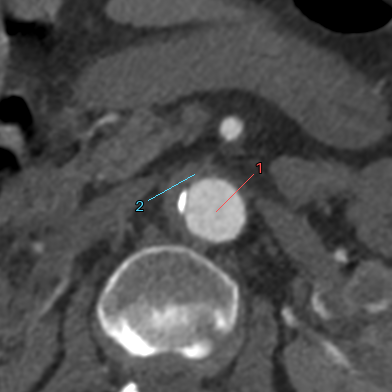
Transverse CT angiogram image through the abdomen.
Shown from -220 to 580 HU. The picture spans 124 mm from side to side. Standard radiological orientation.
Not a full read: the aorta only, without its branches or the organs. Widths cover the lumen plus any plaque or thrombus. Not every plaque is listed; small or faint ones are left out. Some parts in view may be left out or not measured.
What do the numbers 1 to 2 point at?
1. Contrast-filled lumen of the abdominal aorta.
2. Non-calcified plaque or thrombus in the abdominal aorta.
No aneurysm, dissection or stenosis here. Atherosclerosis, with calcified plaque and non-calcified plaque or thrombus.